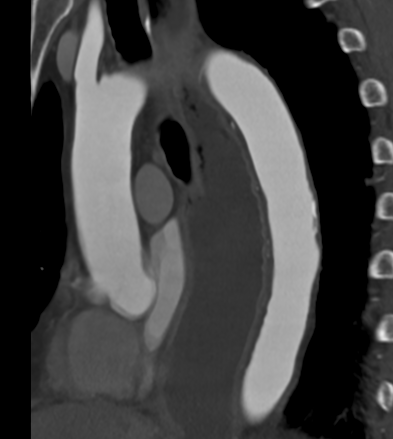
Oblique sagittal (candy-cane) CT angiography reformat of the thoracic aorta.
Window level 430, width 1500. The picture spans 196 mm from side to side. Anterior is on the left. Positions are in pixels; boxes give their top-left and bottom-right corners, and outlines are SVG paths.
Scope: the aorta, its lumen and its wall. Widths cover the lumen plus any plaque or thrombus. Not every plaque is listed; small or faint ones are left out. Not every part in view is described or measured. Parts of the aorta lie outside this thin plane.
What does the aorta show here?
Ascending aorta x1=71 y1=72 x2=149 y2=278: no aneurysm, dissection or stenosis, greatest width here about 30 mm.
Aorta from the arch to the descending thoracic part outline M217 49L251 63L275 87L298 137L316 205L315 240L319 261L310 291L305 329L291 379L276 404L260 420L248 418L241 397L243 377L272 293V239L266 197L245 137L215 98L201 73L205 55Z: no aneurysm, dissection or stenosis, greatest width here about 26 mm. Calcified plaque: (x=313, y=208).